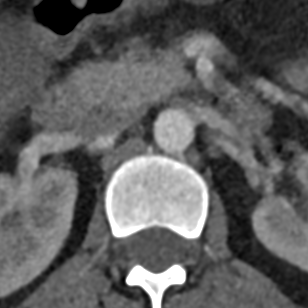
Transverse CT angiogram image through the abdomen.
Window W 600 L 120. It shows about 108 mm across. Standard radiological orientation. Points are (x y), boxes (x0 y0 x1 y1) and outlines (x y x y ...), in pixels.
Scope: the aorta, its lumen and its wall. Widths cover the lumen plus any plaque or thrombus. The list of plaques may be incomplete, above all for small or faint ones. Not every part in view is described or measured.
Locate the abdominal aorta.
(154 109 192 152).
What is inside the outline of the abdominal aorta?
Patent lumen: about 230 HU.
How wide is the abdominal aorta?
16 x 14 mm.
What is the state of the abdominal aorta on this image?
Normal.